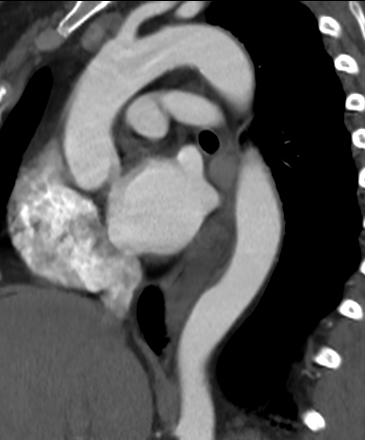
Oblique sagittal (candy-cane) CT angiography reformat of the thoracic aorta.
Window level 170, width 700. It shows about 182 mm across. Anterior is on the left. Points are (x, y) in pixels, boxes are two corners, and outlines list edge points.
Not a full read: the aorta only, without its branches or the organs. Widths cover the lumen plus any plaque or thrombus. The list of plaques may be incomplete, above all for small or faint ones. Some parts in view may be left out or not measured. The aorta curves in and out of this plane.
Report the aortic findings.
Aorta from the ascending part to the descending thoracic part outline (129, 18) (141, 20) (134, 30) (137, 40) (183, 25) (203, 25) (227, 35) (247, 62) (251, 75) (248, 98) (240, 102) (231, 99) (197, 66) (177, 64) (140, 86) (118, 108) (109, 127) (115, 156) (67, 156) (65, 128) (77, 85) (92, 60) (109, 40) (117, 36): not aneurysmal, dissected or narrowed, up to about 27 mm wide on this picture.
Aorta from the descending thoracic part to the diaphragm outline (250, 153) (264, 171) (275, 199) (279, 214) (276, 250) (251, 298) (203, 361) (203, 386) (212, 410) (211, 439) (179, 439) (176, 429) (184, 400) (179, 366) (182, 335) (204, 291) (234, 257) (238, 237) (237, 193) (241, 171) (250, 161): no aneurysm, dissection or stenosis, up to about 22 mm wide on this picture. Non-calcified wall material: (219, 277), about 60 HU.